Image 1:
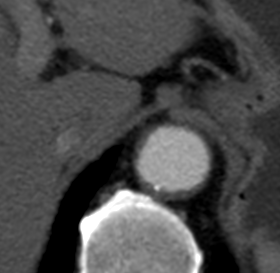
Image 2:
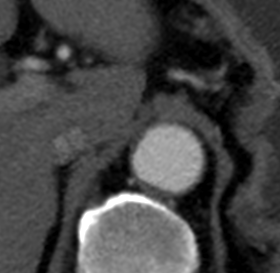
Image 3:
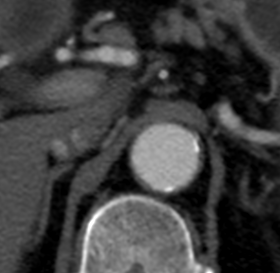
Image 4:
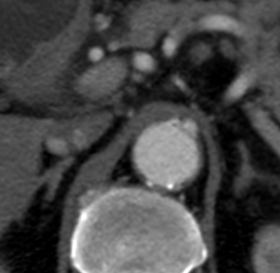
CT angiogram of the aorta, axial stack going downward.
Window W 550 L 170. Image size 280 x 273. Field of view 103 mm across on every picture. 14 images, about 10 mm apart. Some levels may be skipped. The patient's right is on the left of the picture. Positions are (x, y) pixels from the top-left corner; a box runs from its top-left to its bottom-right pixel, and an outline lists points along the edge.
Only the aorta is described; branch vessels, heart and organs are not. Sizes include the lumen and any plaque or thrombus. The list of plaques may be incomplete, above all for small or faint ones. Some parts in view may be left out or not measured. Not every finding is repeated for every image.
Image 4. Aorta (135, 121)-(197, 187): no aneurysm, dissection or stenosis, diameter about 24 mm. Calcified plaque: (170, 186), along the posterior wall.
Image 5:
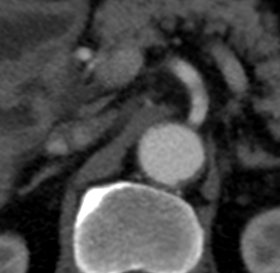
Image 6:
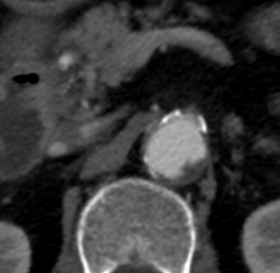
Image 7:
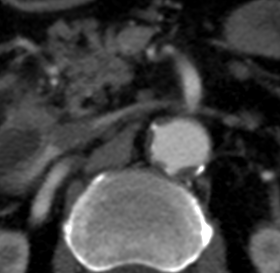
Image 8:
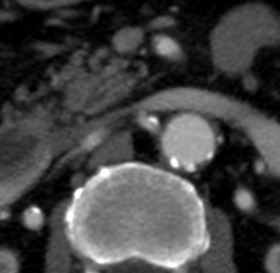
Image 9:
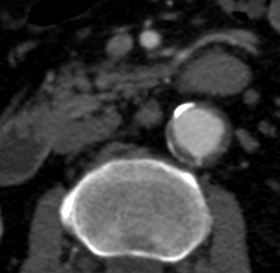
Image 9. Abdominal aorta (168, 103)-(231, 165): single lumen, without aneurysm or stenosis, measuring 24 by 23 mm. Patent lumen: (198, 131). Non-calcified plaque or thrombus: (181, 151), on the right posterior side; (223, 146), along the left wall. Calcified plaque: (181, 108), on the right anterior side.
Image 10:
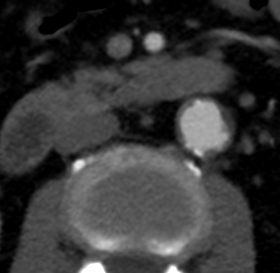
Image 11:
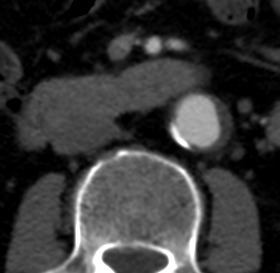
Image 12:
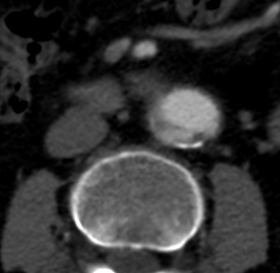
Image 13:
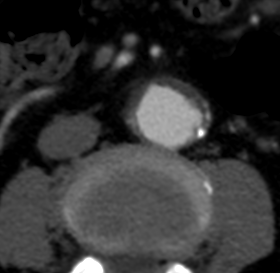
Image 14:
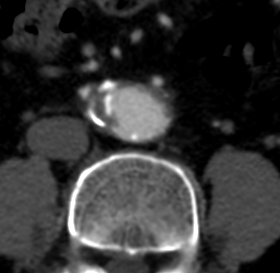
Image 10. Abdominal aorta (176, 97)-(235, 156): single lumen, without aneurysm or stenosis, diameter about 22 mm. Patent lumen: (202, 126). Non-calcified plaque or thrombus: (180, 135), on the right side; (228, 122), on the left side.
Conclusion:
No aneurysm, dissection or stenosis on these images. Atherosclerosis, with calcified and non-calcified wall material.